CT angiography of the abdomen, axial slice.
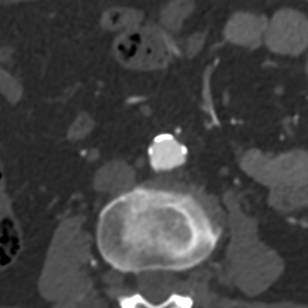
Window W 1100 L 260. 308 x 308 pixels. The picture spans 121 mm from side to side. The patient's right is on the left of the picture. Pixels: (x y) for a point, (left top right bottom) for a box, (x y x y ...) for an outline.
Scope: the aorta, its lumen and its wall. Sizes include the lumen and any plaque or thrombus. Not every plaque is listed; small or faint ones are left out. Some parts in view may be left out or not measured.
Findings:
Abdominal aorta (148 135 185 173): no aneurysm, dissection or stenosis, measuring 16 by 15 mm. Patent lumen: outline (175 141 181 145 181 154 185 155 185 160 172 168 158 169 157 162 151 157 153 148 150 145 153 142 160 145). Calcified plaque: (150 151), on the right side; (159 138), on the anterior side; (183 149), on the left side.
Summary:
No aneurysm, dissection or stenosis here. Atherosclerosis, with calcified plaque.